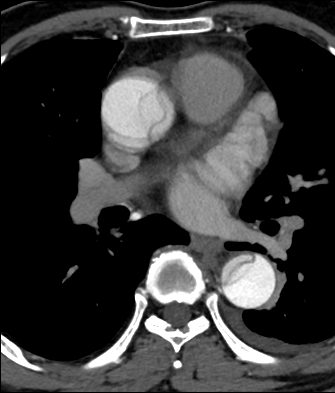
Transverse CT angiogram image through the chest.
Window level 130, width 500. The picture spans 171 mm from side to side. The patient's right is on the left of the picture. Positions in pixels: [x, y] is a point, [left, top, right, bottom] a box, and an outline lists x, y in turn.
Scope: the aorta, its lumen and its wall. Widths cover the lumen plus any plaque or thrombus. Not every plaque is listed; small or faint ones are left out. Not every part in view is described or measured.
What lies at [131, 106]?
False lumen of the proximal ascending aorta.
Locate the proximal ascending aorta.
[102, 77, 172, 142].
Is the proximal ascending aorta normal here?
Dissection, with two lumens.
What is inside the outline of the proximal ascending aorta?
True lumen: outline [162, 92, 172, 104, 172, 114, 166, 120, 164, 119, 166, 106], on the left side, about 210 HU. False lumen: [131, 106], about 280 HU.
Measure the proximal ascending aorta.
Short axis about 31 mm (oblique cut).
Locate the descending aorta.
[221, 253, 281, 308].
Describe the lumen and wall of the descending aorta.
True lumen: outline [240, 255, 248, 257, 239, 263, 240, 266, 235, 273, 223, 283, 221, 281, 223, 268, 229, 261], along the right anterior wall, near 240 HU. False lumen: outline [256, 254, 265, 259, 273, 269, 275, 279, 273, 291, 267, 300, 256, 306, 234, 304, 224, 294, 224, 284, 244, 263, 253, 262], near 350 HU. Non-calcified wall material: outline [268, 257, 277, 266, 281, 287, 276, 290, 279, 292, 277, 297, 267, 306, 261, 307, 260, 305, 268, 301, 276, 289, 275, 273, 267, 261], on the left side.
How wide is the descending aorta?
31 x 29 mm.
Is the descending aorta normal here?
Dissection, with two lumens.
Stanford type A dissection, since it involves the ascending aorta.